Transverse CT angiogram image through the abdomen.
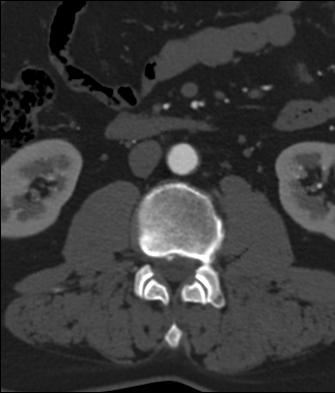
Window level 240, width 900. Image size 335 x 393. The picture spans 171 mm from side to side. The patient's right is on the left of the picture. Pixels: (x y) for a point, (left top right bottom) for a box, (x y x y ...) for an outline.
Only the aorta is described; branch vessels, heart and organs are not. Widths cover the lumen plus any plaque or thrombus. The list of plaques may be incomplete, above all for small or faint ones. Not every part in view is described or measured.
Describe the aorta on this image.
Abdominal aorta: (169 144 197 173)
- finding: single lumen, without aneurysm or stenosis
- size: measuring 15 by 14 mm
- patent lumen: about 420 HU